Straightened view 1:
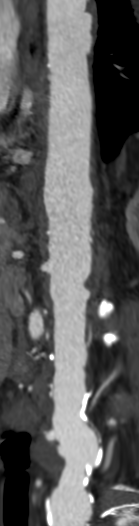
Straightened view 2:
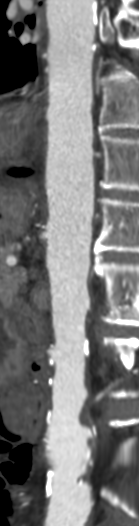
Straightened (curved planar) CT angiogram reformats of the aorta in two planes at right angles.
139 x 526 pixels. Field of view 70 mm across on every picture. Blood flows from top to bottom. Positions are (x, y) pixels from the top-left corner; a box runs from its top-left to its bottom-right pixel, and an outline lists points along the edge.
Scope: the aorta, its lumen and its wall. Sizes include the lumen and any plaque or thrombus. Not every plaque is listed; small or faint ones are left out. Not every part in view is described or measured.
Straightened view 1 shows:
Aorta from the descending thoracic part to the abdominal part: (42, 0)-(96, 417)
- finding: single lumen, without aneurysm or stenosis
- size: greatest width here about 25 mm
- non-calcified wall material: (87, 285); outline (86, 371) (92, 372) (89, 378) (95, 385) (88, 391) (84, 389); outline (86, 0) (93, 0) (95, 8) (93, 16) (85, 11)
- calcified plaque: (51, 357)
Abdominal aorta: outline (82, 395) (90, 395) (85, 413) (91, 417) (102, 448) (86, 485) (93, 497) (90, 525) (47, 525) (44, 499) (53, 492) (53, 479) (29, 449) (36, 448) (33, 443) (45, 434) (41, 431) (48, 430) (48, 419) (55, 412) (67, 411) (70, 418) (71, 411) (78, 412)
- finding: aneurysm
- size: up to about 29 mm wide on this picture
- lumen: (68, 496), near 460 HU
- non-calcified wall material: (48, 452)
- calcified plaque: (49, 519); (83, 416); (85, 481); (91, 499)
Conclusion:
Aneurysm of the abdominal aorta. Calcified and non-calcified wall material.